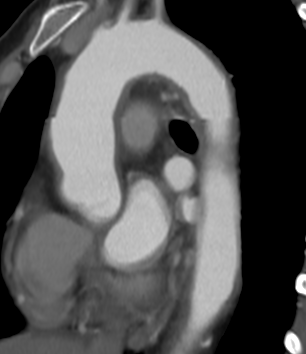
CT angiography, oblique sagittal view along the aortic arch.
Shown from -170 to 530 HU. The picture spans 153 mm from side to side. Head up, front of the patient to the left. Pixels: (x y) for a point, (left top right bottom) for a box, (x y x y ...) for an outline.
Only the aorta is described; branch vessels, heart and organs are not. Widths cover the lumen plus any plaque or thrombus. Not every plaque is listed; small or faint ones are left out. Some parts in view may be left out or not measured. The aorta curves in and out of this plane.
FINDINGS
Aorta from the ascending part to the descending thoracic part outline (122 15 129 22 156 16 197 47 220 72 230 104 225 143 220 148 212 140 208 121 200 117 182 86 164 74 146 71 125 82 114 105 113 157 107 169 100 174 62 169 50 128 66 75 94 32 113 27): single lumen, without aneurysm or stenosis, up to about 31 mm wide on this picture.
Descending thoracic aorta outline (212 158 217 160 218 164 222 162 222 170 230 175 233 182 236 204 236 268 227 298 214 316 190 336 192 293 198 252 198 227 204 216 206 201 204 178 207 169 212 166): single lumen, without aneurysm or stenosis, up to about 20 mm wide on this picture.
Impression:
No aneurysm, dissection or stenosis here.